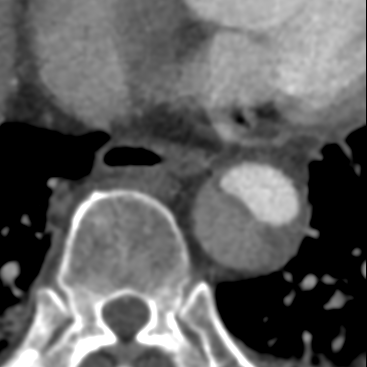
CT angiography of the chest, axial slice.
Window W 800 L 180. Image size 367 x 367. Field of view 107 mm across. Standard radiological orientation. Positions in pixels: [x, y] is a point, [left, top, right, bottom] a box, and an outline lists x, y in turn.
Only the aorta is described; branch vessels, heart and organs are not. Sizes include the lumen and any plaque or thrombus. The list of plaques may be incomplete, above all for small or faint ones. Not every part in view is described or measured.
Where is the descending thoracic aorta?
[194, 159, 306, 271].
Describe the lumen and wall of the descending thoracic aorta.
True lumen: outline [240, 162, 269, 164, 292, 180, 299, 194, 299, 213, 289, 225, 277, 230, 266, 225, 257, 230, 252, 218, 249, 222, 244, 219, 249, 212, 241, 204, 231, 197, 228, 202, 217, 197, 222, 190, 220, 173], on the left anterior side, near 400 HU. False lumen: [229, 238], along the right posterior wall, near 150 HU.
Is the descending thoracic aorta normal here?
Dissected, with a true and a false lumen.
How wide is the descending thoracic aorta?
Measuring 33 by 33 mm.